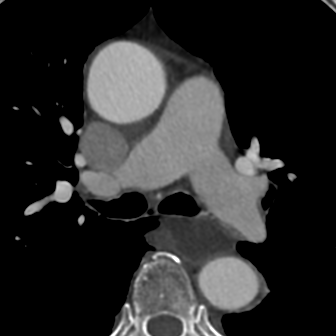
Axial CT angiography image of the chest.
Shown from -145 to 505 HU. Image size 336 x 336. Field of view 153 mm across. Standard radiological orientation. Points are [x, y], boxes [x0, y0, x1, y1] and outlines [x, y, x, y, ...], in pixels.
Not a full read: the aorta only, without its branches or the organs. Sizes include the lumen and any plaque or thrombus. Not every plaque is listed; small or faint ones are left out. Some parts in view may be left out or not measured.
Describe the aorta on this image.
Ascending aorta [89, 43, 164, 121]: borderline calibre; not dissected or narrowed, 36 x 35 mm. Lumen: near 290 HU.
Descending aorta [199, 257, 263, 308]: single lumen, without aneurysm or stenosis, short axis about 23 mm (oblique cut).